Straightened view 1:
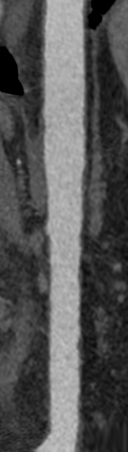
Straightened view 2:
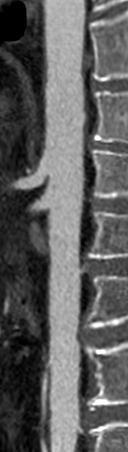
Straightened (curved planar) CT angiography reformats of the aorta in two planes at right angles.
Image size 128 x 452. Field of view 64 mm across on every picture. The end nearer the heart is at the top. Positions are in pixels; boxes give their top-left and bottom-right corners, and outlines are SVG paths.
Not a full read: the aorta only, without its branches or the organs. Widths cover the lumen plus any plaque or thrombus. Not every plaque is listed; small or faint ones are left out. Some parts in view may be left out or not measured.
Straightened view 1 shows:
Aorta from the descending thoracic part to the abdominal part outline M46 0H83L81 12L84 149L80 179L81 220L76 277L79 293L77 308L79 334L76 342L79 358L77 368L79 391L74 451H37L51 432L49 368L52 271L51 240L46 230L49 219V191L44 160Z: not aneurysmal, dissected or narrowed, greatest width here about 20 mm.
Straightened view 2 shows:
Aorta from the descending thoracic part to the abdominal part outline M45 0H84L80 62L84 113L83 180L77 251L79 310L75 336L79 345L76 393L79 423L74 451H51L49 282L52 262L50 209L45 201L48 178L41 169L47 126Z: not aneurysmal, dissected or narrowed, greatest width here about 20 mm.
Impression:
No aneurysm, dissection or stenosis here.